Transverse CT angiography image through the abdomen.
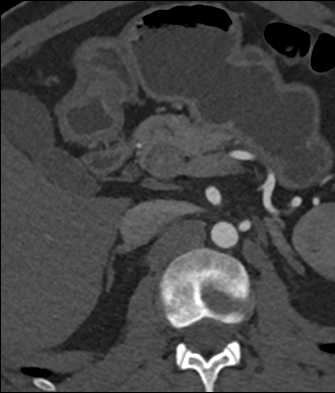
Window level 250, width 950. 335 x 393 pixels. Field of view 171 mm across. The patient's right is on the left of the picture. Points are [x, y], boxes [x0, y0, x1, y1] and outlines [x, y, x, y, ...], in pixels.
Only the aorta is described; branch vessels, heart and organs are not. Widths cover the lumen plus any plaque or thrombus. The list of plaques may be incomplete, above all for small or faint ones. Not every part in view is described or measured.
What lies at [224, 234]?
Lumen of the abdominal aorta.
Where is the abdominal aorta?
[212, 223, 236, 247].
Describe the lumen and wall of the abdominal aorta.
Lumen: near 380 HU.
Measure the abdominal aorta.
About 13 mm across.
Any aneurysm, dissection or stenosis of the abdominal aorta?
Unremarkable.